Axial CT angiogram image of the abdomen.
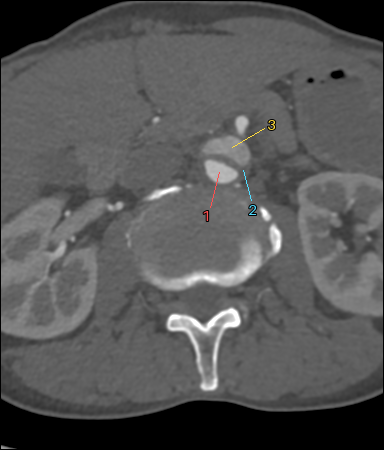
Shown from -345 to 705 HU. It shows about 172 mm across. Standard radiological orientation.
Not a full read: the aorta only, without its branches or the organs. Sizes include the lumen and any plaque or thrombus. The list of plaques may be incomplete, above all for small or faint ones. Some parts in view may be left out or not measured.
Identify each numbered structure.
1. True lumen of the abdominal aorta.
2. Non-calcified wall material in the abdominal aorta.
3. False lumen of the abdominal aorta.
Dissection of the abdominal aorta.